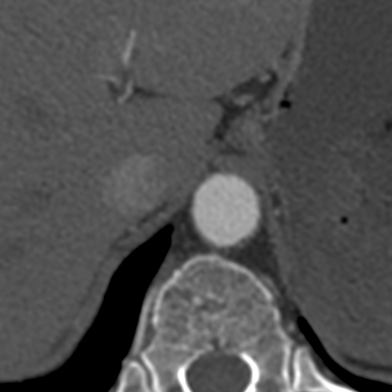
CT angiogram of the aorta, axial slice.
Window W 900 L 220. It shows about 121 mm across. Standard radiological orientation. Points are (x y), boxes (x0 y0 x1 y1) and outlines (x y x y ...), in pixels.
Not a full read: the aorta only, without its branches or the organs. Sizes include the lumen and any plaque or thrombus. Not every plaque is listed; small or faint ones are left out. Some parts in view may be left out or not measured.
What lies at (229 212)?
Contrast-filled lumen of the aorta.
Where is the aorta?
Outline (216 174 242 178 258 198 256 226 234 244 211 242 196 227 196 215).
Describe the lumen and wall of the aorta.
Contrast-filled lumen: about 350 HU.
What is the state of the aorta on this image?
Not aneurysmal, dissected or narrowed.
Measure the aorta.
23 x 19 mm.